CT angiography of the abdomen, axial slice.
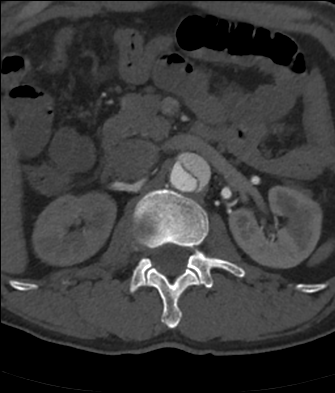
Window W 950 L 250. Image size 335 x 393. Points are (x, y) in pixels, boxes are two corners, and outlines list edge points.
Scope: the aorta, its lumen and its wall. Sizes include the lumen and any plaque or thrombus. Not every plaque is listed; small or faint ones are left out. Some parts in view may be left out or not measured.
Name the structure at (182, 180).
True lumen of the abdominal aorta.
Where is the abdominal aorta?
(169, 152)-(210, 192).
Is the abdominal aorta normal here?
Dissection.
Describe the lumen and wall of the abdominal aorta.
True lumen: (182, 180), along the right posterior wall. False lumen: (196, 165), along the left anterior wall, about 280 HU.